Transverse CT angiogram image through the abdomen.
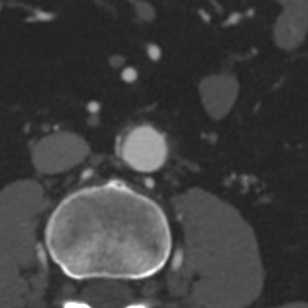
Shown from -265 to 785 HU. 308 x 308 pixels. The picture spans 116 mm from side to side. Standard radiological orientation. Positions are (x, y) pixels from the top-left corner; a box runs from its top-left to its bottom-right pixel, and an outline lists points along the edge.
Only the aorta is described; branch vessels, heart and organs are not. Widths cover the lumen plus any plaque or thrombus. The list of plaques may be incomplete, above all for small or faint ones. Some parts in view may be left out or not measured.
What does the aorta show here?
Abdominal aorta: (115, 119)-(173, 171)
- finding: single lumen, without aneurysm or stenosis
- size: diameter about 21 mm
- contrast-filled lumen: outline (144, 124) (162, 133) (166, 142) (164, 162) (151, 171) (138, 171) (120, 156) (119, 147) (126, 135), about 410 HU
- non-calcified wall material: outline (137, 119) (146, 119) (147, 122) (133, 127) (125, 135) (119, 133) (128, 122), along the right anterior wall; (170, 142), on the left side